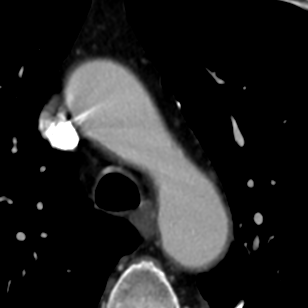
Axial CT angiogram image of the upper chest.
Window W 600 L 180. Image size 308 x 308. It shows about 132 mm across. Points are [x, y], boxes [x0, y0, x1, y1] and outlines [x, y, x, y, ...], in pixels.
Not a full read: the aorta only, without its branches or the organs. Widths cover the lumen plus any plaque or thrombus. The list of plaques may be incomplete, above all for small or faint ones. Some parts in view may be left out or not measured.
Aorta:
Aortic arch outline [94, 60, 110, 60, 137, 79, 171, 140, 218, 195, 227, 218, 226, 241, 218, 256, 205, 267, 181, 265, 163, 248, 158, 226, 158, 187, 153, 177, 87, 136, 72, 121, 72, 112, 64, 104, 67, 81, 79, 66]: not aneurysmal, dissected or narrowed, seen along its length, about 31 mm in width.
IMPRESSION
No aneurysm, dissection or stenosis here.